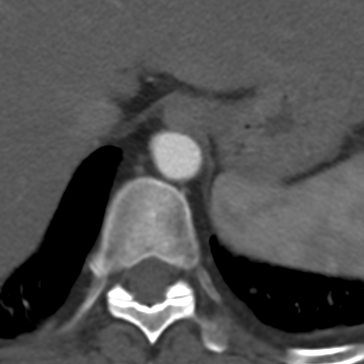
Axial CT angiography image of the aorta.
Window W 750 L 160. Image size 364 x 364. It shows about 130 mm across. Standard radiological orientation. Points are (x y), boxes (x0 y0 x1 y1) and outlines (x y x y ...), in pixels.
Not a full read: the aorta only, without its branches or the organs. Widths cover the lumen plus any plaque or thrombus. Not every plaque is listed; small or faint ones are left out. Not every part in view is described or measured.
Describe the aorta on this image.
Aorta outline (162 131 186 133 198 145 202 162 192 177 167 179 158 170 152 158 150 141): not aneurysmal, dissected or narrowed, 20 x 17 mm.